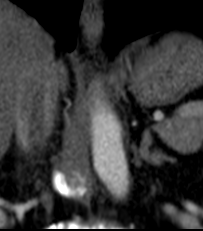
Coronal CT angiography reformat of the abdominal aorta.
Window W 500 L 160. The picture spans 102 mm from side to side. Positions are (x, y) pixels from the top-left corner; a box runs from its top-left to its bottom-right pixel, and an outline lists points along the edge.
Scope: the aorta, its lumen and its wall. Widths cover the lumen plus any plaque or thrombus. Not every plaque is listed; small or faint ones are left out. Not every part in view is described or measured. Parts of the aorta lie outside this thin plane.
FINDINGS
Abdominal aorta (91, 101)-(127, 192): not aneurysmal, dissected or narrowed, greatest width here about 16 mm.
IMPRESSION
No aneurysm, dissection or stenosis here.